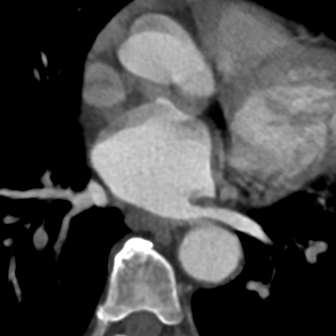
CT angiography of the chest, axial slice.
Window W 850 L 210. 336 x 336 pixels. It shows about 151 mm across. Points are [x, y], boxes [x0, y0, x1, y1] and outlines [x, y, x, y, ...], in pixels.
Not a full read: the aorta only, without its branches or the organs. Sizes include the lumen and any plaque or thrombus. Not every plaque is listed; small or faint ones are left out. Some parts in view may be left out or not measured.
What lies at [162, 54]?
Contrast-filled lumen of the ascending aorta.
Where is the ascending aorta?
[120, 18, 213, 95].
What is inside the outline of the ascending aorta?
Contrast-filled lumen: about 370 HU.
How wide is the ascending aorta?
About 28 mm wide, cut at a slant.
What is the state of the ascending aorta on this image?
No aneurysm, dissection or stenosis.
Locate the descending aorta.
[180, 224, 239, 282].
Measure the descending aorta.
Diameter about 26 mm.
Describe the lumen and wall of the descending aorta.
Contrast-filled lumen: near 370 HU.
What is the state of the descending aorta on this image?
Single lumen, without aneurysm or stenosis.